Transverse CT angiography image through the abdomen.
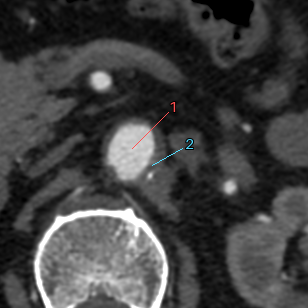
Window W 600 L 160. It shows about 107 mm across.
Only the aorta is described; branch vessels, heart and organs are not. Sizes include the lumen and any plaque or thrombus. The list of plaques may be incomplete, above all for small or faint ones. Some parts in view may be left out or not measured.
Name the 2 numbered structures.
1. Patent lumen of the abdominal aorta.
2. Non-calcified plaque or thrombus in the abdominal aorta.
No aneurysm, dissection or stenosis here. Non-calcified plaque or thrombus.